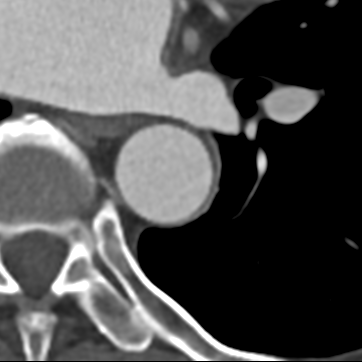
CT angiogram of the chest, axial slice.
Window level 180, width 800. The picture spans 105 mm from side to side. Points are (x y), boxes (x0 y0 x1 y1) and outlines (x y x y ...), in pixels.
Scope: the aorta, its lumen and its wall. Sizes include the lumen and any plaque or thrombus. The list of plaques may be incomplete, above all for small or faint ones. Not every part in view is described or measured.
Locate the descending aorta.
Outline (155 127 173 127 194 136 211 169 206 195 187 216 176 220 143 216 127 202 117 180 122 148 138 132).
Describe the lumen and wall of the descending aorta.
Patent lumen: near 320 HU.
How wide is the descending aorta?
28 x 27 mm.
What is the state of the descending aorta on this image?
Not aneurysmal, dissected or narrowed.